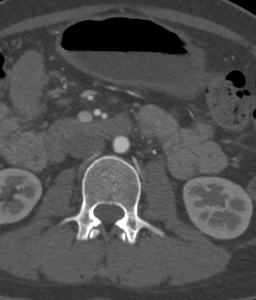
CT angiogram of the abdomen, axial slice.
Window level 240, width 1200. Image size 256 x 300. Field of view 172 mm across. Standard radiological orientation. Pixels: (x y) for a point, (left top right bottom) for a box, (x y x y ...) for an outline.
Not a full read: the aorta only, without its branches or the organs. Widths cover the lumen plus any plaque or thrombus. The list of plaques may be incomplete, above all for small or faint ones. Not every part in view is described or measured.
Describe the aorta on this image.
Abdominal aorta: outline (118 136 123 136 128 140 128 147 122 152 117 152 114 149 114 140)
- finding: unremarkable
- size: 12 x 10 mm
- patent lumen: near 460 HU